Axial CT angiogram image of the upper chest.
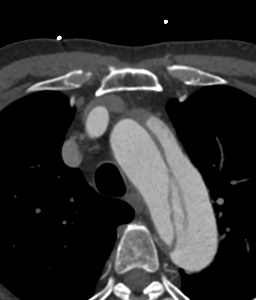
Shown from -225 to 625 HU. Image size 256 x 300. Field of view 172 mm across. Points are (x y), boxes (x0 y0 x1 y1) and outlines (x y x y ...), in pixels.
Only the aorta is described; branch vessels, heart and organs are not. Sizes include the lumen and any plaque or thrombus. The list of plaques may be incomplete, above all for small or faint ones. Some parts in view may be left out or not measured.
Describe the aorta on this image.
Aortic arch outline (150 117 159 120 171 133 181 153 199 174 207 193 215 223 216 247 210 261 199 269 188 270 171 259 171 250 158 233 142 195 116 164 111 146 111 134 117 123 122 119 131 119 142 125): dissection, with two lumens, seen along its length, about 41 mm in width. True lumen: outline (122 119 131 119 146 131 166 167 175 176 176 186 171 185 171 201 176 230 173 232 169 246 163 242 158 233 143 196 122 171 114 156 111 134). False lumen: (197 246), about 340 HU.